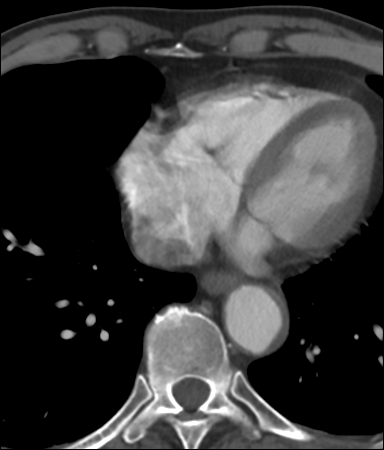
Transverse CT angiogram image through the chest.
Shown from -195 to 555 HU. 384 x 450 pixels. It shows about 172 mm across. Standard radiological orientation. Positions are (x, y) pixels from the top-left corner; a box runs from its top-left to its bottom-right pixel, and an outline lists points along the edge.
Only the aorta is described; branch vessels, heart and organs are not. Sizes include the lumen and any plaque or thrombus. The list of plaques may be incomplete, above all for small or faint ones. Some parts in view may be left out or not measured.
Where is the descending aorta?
(225, 285)-(287, 354).
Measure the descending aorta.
About 30 mm across.
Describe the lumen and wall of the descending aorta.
Patent lumen: near 300 HU. Non-calcified plaque or thrombus: outline (279, 300) (287, 309) (287, 335) (278, 348) (264, 354) (282, 327), along the left posterior wall.
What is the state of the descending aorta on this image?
Single lumen, without aneurysm or stenosis.